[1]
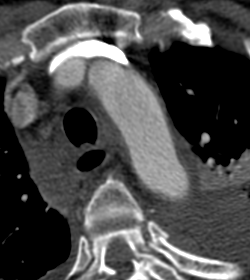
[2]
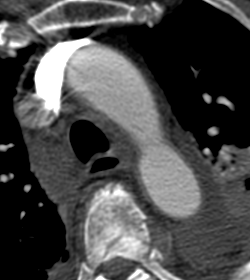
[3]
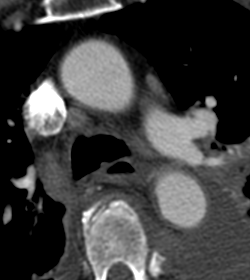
Consecutive axial CT angiography images running from head to feet.
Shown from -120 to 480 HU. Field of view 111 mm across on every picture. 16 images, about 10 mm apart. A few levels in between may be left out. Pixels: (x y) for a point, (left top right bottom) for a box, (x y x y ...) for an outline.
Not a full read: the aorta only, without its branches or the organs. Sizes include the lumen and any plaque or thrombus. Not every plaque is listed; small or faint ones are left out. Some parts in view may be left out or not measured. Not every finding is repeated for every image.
Image 1. Aortic arch outline (101 56 107 56 118 64 123 64 137 75 155 96 177 162 185 173 186 188 182 197 170 197 159 189 150 188 136 171 123 132 103 105 99 93 85 78 85 72 92 68): single lumen, without aneurysm or stenosis, cut lengthwise, about 21 mm wide.
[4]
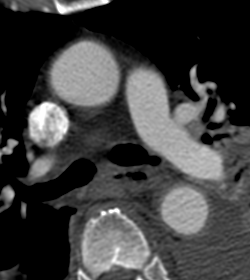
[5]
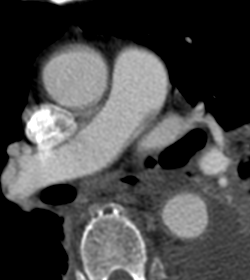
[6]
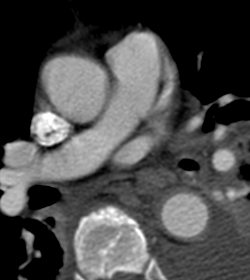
Image 5. Ascending aorta (44 49 107 108): no aneurysm, dissection or stenosis, about 28 mm across. Descending thoracic aorta (163 193 206 236): single lumen, without aneurysm or stenosis, 20 x 19 mm.
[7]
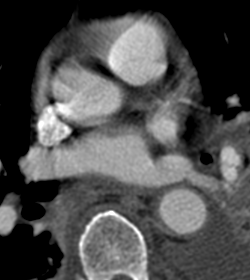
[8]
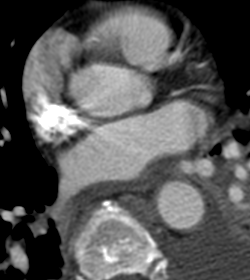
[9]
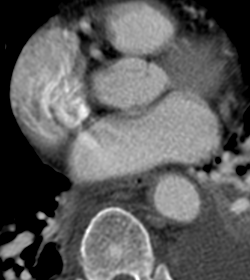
Image 8. Descending thoracic aorta (157 181 203 227): not aneurysmal, dissected or narrowed, 22 x 20 mm.
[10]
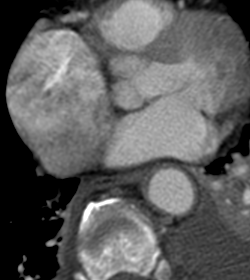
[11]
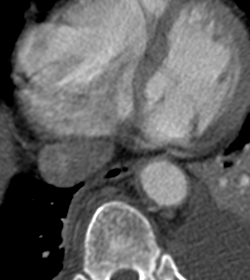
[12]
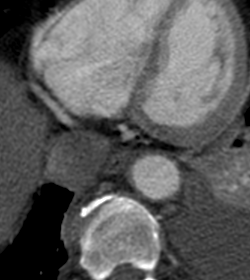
Image 10. Descending thoracic aorta (144 169 192 214): no aneurysm, dissection or stenosis, 23 x 19 mm.
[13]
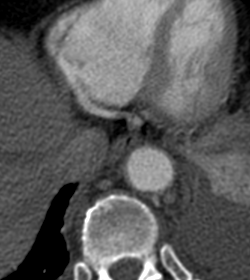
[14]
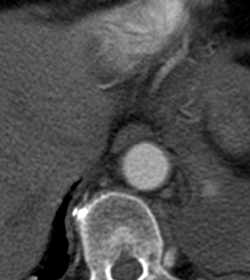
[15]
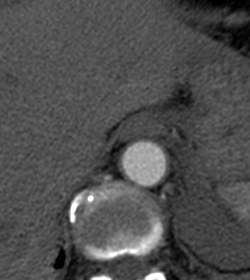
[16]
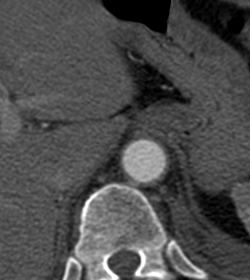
Image 13. Descending thoracic aorta (127 148 171 189): single lumen, without aneurysm or stenosis, diameter about 20 mm.
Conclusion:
No aneurysm, dissection or stenosis on these images.